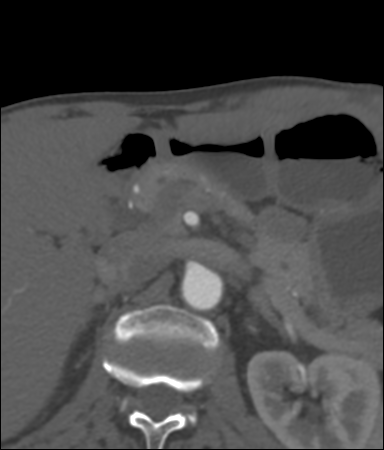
Axial CT angiography image of the abdomen.
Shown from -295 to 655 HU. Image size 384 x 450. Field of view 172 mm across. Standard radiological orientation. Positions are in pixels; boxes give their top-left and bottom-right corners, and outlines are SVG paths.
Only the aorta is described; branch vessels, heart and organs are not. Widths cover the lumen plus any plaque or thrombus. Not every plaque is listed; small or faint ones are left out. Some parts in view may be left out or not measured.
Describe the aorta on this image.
Abdominal aorta x1=183 y1=270 x2=219 y2=308: not aneurysmal, dissected or narrowed, about 17 mm across.